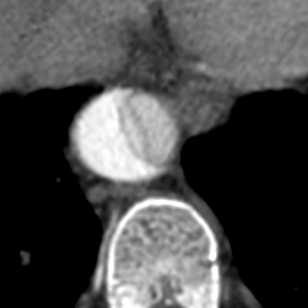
Transverse CT angiogram image through the chest.
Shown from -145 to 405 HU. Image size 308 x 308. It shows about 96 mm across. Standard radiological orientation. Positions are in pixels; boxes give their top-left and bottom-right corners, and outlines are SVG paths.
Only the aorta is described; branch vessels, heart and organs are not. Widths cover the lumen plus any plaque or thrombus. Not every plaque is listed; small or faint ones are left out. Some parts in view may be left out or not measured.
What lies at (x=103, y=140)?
False lumen of the descending thoracic aorta.
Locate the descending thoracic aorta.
Outline M113 89L145 93L173 119L176 141L165 167L152 178L112 180L94 172L76 150V119L93 100Z.
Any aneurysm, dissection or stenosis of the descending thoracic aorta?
Dissected, with a true and a false lumen.
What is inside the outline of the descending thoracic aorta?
True lumen: outline M132 93H145L154 98L173 119L176 141L162 163H151L131 141L122 106Z, on the left side, near 250 HU. False lumen: outline M113 89L132 92L118 105L122 107V118L135 150L151 164L163 167L152 178L112 180L94 172L76 150V119L93 100Z, on the right side, near 380 HU.
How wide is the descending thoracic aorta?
Diameter about 30 mm.